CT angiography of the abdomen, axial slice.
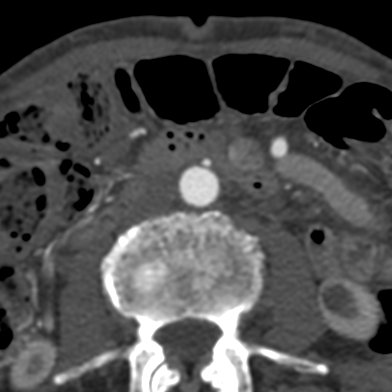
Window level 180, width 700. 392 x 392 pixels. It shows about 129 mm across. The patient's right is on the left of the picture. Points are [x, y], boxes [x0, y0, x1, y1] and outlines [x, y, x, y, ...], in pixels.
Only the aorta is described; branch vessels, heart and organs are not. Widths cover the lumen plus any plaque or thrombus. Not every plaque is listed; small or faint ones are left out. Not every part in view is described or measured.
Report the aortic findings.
Abdominal aorta: [180, 169, 216, 204]
- finding: not aneurysmal, dissected or narrowed
- size: 13 x 12 mm